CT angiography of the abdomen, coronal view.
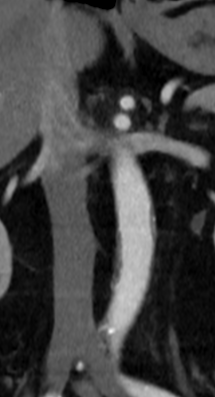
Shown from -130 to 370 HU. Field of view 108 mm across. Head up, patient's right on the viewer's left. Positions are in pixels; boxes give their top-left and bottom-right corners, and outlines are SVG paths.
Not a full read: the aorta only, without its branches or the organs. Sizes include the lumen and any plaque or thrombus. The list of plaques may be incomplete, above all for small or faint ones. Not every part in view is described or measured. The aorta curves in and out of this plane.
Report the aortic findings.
Abdominal aorta outline M122 153H127L132 159L141 173V179L146 188L149 198V214L152 216L149 218L152 247L148 277L142 298L120 339L112 340L106 328L115 286L119 282L122 267L121 231L114 187L117 158Z: single lumen, without aneurysm or stenosis, up to about 16 mm wide on this picture.